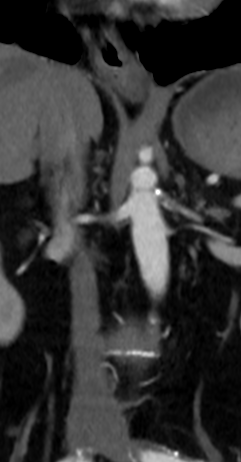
Coronal CT angiography reformat of the abdominal aorta.
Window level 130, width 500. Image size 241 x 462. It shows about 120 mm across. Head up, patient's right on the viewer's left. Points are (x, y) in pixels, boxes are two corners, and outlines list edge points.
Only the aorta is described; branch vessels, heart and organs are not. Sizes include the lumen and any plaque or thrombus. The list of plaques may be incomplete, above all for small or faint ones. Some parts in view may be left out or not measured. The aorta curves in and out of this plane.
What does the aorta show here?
Abdominal aorta (128, 164)-(168, 293): not aneurysmal, dissected or narrowed, cut off-center by this plane. Calcified plaque: (157, 192).